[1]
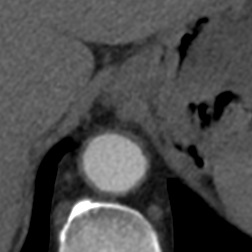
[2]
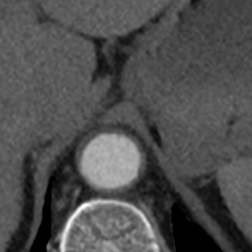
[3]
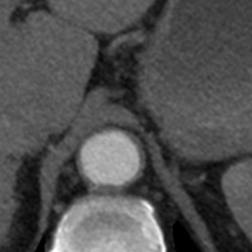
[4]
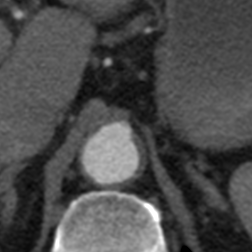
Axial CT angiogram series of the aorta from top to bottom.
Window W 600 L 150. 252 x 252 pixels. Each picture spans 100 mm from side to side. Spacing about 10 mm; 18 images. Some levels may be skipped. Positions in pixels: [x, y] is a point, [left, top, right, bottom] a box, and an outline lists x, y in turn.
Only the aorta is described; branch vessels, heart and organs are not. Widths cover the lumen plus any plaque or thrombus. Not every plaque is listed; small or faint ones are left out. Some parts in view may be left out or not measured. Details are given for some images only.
Image 4. Aorta [85, 132, 144, 182]: single lumen, without aneurysm or stenosis, 25 x 20 mm. Non-calcified plaque or thrombus: [139, 146], along the left wall.
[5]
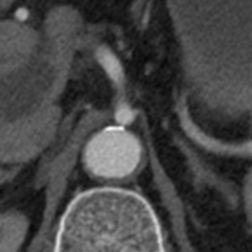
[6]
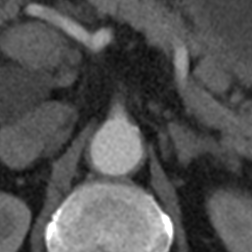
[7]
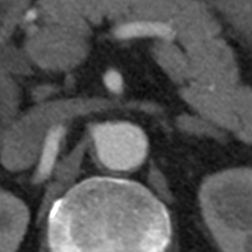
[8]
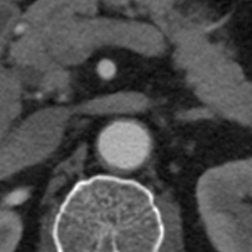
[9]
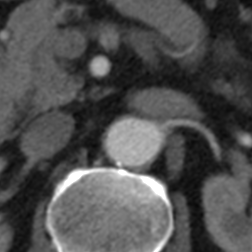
Image 6. Aorta [91, 127, 139, 173]: single lumen, without aneurysm or stenosis, measuring 21 by 19 mm.
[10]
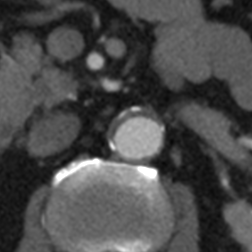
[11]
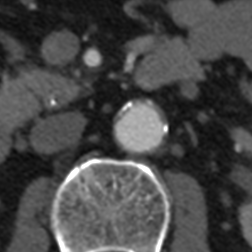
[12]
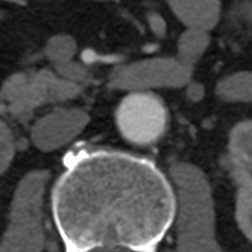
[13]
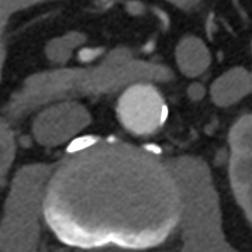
Image 10. Abdominal aorta [108, 107, 165, 158]: single lumen, without aneurysm or stenosis, diameter about 21 mm. Patent lumen: [138, 138]. Non-calcified plaque or thrombus: [123, 117], on the anterior side. Calcified plaque: [112, 146], along the right posterior wall.
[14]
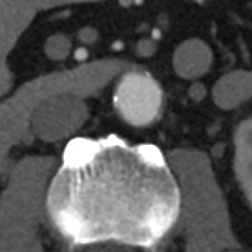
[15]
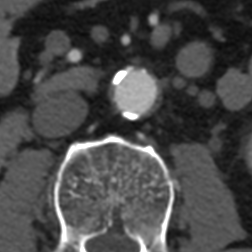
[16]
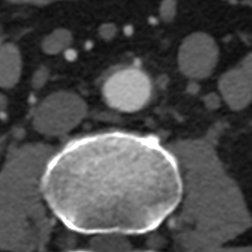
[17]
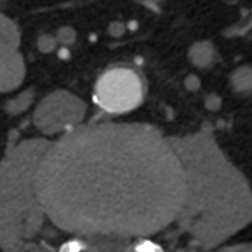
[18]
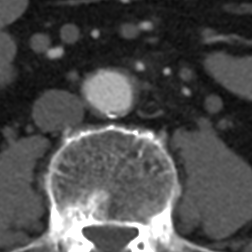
Image 14. Abdominal aorta [115, 75, 160, 122]: no aneurysm, dissection or stenosis, about 18 mm across. Calcified plaque: [115, 98], along the right wall.
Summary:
No aneurysm, dissection or stenosis on these images. Atherosclerosis, with calcified plaque and non-calcified plaque or thrombus.